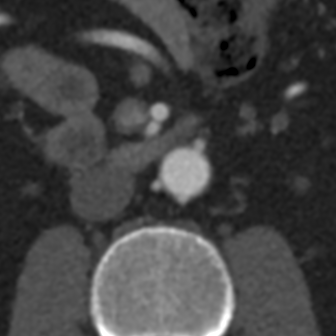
Transverse CT angiography image through the abdomen.
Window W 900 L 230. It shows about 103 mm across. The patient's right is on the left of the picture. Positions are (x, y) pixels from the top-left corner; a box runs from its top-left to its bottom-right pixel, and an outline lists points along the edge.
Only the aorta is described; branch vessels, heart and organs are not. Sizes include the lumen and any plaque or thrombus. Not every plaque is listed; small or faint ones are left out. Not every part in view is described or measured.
FINDINGS
Abdominal aorta (161, 147)-(208, 196): unremarkable, 16 x 15 mm.
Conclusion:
Normal aorta here.